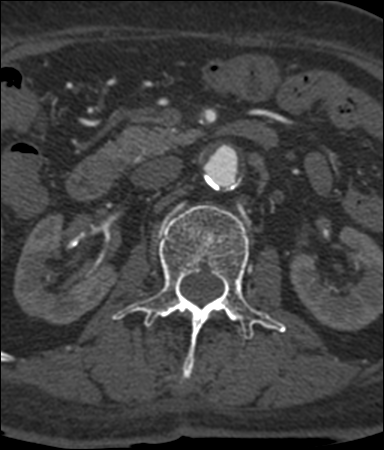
Transverse CT angiography image through the abdomen.
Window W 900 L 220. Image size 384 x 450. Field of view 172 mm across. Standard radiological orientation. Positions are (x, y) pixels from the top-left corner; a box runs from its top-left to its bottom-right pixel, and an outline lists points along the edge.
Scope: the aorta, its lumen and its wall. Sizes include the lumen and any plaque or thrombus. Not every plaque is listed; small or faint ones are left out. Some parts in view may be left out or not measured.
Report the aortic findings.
Abdominal aorta (203, 141)-(245, 189): thickened wall, lumen only mildly narrowed, measuring 23 by 19 mm. Lumen: outline (223, 145) (234, 150) (237, 164) (231, 183) (221, 187) (206, 173) (204, 165), 55% of the cross-section, about 400 HU. Non-calcified wall material: (210, 149), on the right anterior side; (241, 168), on the left side. Wall calcification: (208, 180), on the right posterior side; (232, 187), on the left posterior side.